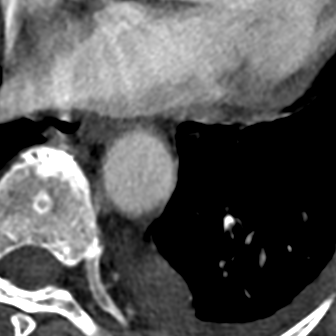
CT angiography of the chest, axial slice.
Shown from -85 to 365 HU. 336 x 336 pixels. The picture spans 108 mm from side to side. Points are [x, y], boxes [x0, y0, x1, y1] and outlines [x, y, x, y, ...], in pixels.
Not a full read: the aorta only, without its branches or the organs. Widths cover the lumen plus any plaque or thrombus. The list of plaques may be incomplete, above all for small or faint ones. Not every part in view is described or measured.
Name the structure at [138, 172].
Lumen of the descending thoracic aorta.
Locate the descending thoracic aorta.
[102, 128, 174, 213].
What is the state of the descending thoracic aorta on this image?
Not aneurysmal, dissected or narrowed.
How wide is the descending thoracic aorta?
27 x 23 mm.
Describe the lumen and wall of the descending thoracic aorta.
Lumen: near 200 HU.